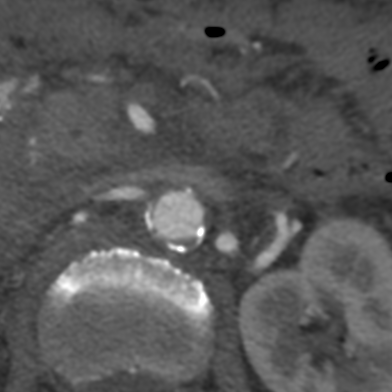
CT angiography of the abdomen, axial slice.
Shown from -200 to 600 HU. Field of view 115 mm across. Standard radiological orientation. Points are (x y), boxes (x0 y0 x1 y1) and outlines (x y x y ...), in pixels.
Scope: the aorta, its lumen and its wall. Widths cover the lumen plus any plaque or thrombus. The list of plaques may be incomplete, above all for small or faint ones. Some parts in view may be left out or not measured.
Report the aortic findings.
Abdominal aorta: (146 189 206 252)
- finding: no aneurysm, dissection or stenosis
- size: diameter about 18 mm
- patent lumen: outline (169 191 182 191 185 201 197 201 202 208 202 221 195 224 190 238 165 238 153 220 159 199), about 320 HU
- wall calcification: (200 232), on the left posterior side